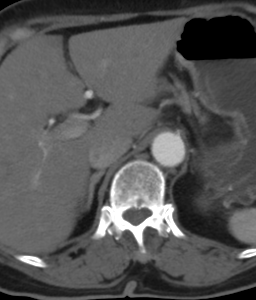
Axial CT angiogram image of the aorta.
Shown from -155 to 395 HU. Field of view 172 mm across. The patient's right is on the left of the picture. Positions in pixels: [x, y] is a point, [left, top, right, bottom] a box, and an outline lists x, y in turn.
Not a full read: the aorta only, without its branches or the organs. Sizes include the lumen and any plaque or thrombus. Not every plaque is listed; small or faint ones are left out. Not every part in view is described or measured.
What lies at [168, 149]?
Contrast-filled lumen of the aorta.
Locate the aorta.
[153, 133, 183, 164].
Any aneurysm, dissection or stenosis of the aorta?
Not aneurysmal, dissected or narrowed.
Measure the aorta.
About 22 mm across.
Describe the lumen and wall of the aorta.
Contrast-filled lumen: near 250 HU.